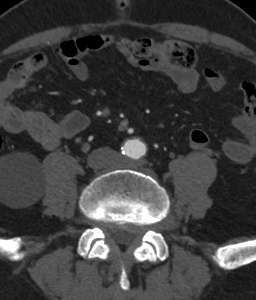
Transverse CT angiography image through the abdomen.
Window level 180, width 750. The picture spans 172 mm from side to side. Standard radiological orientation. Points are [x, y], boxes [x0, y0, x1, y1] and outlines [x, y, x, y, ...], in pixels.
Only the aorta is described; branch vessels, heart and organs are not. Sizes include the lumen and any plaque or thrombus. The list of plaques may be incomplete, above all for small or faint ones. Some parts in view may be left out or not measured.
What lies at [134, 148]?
Lumen of the abdominal aorta.
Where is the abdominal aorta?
Outline [133, 137, 139, 137, 145, 143, 145, 152, 138, 158, 127, 156, 121, 150, 122, 142, 127, 138].
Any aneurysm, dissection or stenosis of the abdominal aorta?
Single lumen, without aneurysm or stenosis.
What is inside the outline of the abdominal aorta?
Lumen: outline [134, 139, 140, 141, 145, 147, 145, 152, 138, 158, 128, 156, 124, 149, 125, 142], near 350 HU. Wall calcification: [123, 152], on the right side.
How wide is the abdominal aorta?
17 x 15 mm.